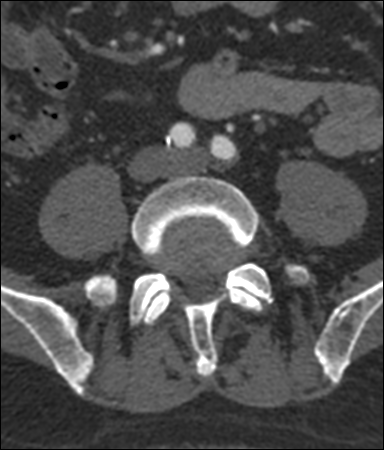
Transverse CT angiography image through the lower abdomen.
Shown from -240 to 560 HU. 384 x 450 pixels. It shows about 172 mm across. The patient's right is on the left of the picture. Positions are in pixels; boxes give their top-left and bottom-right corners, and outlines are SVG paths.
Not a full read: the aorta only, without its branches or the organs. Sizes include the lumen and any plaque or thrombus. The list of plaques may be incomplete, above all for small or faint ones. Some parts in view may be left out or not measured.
Aorta:
Right iliac artery (x=185, y=135): no dissection or stenosis seen.
Left iliac artery (x=218, y=147): no dissection or stenosis seen.
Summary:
No dissection or stenosis here.